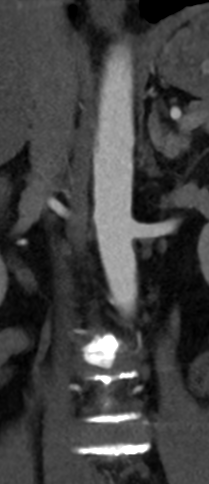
Coronal CT angiogram reformat of the abdominal aorta.
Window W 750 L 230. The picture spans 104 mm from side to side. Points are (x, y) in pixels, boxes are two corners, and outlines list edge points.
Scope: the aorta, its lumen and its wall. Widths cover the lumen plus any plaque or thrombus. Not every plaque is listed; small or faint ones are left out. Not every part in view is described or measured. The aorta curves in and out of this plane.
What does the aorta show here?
Aorta from the diaphragm to the abdominal part (93, 56)-(138, 312): not aneurysmal, dissected or narrowed, up to about 19 mm wide on this picture.